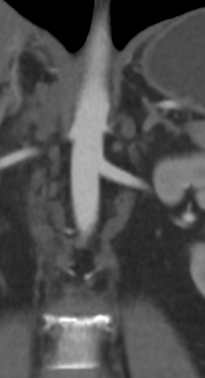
Coronal CT angiography reformat of the abdominal aorta.
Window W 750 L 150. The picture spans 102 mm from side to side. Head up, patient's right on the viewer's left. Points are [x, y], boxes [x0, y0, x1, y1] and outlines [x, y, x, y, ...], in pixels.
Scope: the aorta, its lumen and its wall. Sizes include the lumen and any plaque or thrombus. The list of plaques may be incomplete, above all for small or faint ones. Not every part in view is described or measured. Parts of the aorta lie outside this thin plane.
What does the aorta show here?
Abdominal aorta outline [92, 76, 98, 76, 107, 103, 105, 129, 101, 131, 101, 155, 107, 165, 104, 170, 97, 173, 94, 219, 88, 227, 79, 227, 72, 189, 74, 184, 72, 161, 76, 141, 70, 137, 70, 133, 75, 124, 81, 97]: normal, cut off-center by this plane.